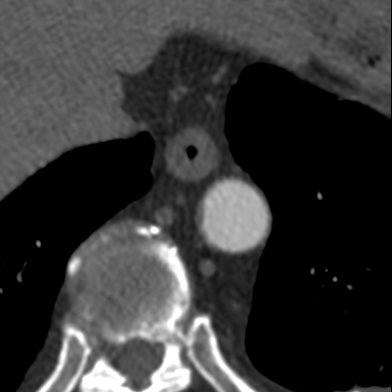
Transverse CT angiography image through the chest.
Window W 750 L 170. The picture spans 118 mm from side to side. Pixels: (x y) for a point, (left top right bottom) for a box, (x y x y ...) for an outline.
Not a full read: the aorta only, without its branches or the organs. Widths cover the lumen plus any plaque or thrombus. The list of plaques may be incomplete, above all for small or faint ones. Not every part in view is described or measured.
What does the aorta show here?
Descending thoracic aorta outline (224 183 248 187 265 208 265 230 251 246 223 248 208 237 206 198): not aneurysmal, dissected or narrowed, about 19 mm across.